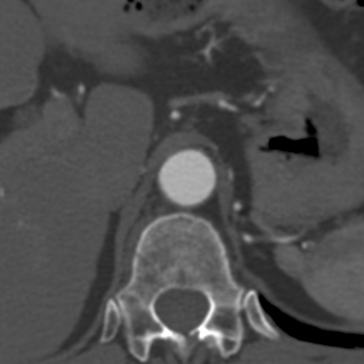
Axial CT angiography image of the aorta.
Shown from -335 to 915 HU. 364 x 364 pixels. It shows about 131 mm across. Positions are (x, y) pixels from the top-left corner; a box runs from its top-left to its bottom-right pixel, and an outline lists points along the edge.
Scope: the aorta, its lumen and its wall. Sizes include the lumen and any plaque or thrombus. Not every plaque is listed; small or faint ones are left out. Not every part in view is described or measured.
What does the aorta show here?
Aorta: (158, 149)-(215, 205)
- finding: no aneurysm, dissection or stenosis
- size: 21 x 20 mm